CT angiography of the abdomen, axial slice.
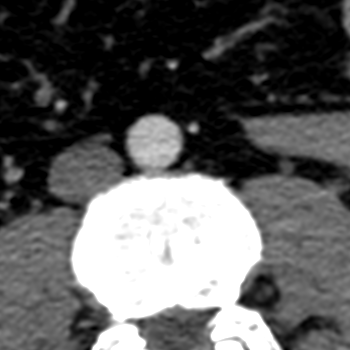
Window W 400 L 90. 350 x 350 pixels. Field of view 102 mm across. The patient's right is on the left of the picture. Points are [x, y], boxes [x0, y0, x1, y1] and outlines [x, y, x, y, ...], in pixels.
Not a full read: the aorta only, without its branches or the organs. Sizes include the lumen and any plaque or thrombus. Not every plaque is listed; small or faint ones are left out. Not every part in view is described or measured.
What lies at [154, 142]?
Contrast-filled lumen of the abdominal aorta.
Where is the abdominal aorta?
[130, 116, 180, 170].
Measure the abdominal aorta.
Measuring 16 by 15 mm.
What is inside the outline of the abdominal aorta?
Contrast-filled lumen: near 180 HU.
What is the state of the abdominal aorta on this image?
Single lumen, without aneurysm or stenosis.